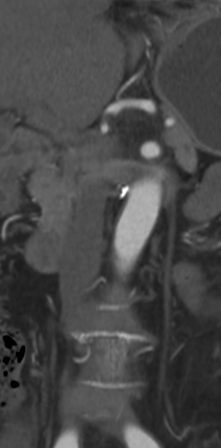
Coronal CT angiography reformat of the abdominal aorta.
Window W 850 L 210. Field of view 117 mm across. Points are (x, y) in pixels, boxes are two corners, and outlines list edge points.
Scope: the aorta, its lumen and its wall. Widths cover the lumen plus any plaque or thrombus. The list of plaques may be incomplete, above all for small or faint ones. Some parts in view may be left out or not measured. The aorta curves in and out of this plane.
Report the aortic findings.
Abdominal aorta (115, 182)-(159, 260): not aneurysmal, dissected or narrowed, greatest width here about 16 mm. Calcified plaque: (124, 191).